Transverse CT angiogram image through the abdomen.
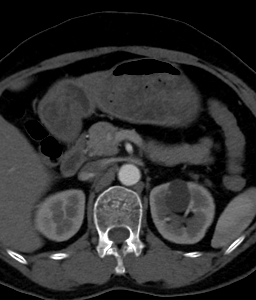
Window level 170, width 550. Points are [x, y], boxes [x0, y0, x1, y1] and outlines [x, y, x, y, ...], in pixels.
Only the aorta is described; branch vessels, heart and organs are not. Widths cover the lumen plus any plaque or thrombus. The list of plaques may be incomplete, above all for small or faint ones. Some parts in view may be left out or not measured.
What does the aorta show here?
Abdominal aorta outline [125, 164, 131, 164, 139, 171, 138, 180, 130, 185, 122, 183, 118, 177, 119, 169]: single lumen, without aneurysm or stenosis.